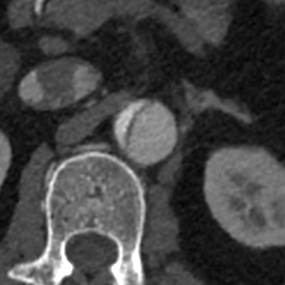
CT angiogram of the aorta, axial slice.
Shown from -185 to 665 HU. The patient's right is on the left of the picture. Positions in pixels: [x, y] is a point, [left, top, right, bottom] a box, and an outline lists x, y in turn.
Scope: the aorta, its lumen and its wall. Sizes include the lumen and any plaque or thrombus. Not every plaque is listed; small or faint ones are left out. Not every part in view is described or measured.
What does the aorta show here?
Aorta outline [132, 101, 159, 103, 172, 116, 174, 143, 169, 153, 155, 162, 136, 162, 120, 146, 115, 136, 115, 120]: dissection. True lumen: [125, 118], along the right wall. False lumen: [155, 140], along the left wall, about 280 HU.